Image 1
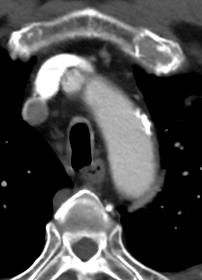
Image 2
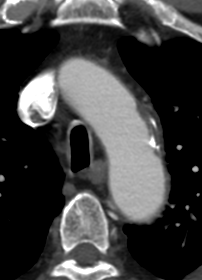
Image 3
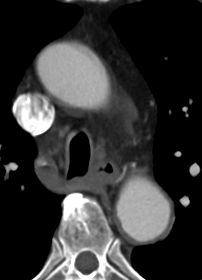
CT angiogram of the aorta, axial stack going downward.
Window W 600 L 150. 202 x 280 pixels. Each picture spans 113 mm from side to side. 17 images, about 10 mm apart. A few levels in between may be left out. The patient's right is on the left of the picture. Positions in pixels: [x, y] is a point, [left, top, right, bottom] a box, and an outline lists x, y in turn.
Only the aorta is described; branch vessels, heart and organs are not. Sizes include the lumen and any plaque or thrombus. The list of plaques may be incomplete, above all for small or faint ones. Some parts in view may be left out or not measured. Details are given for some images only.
Image 1. Aortic arch outline [93, 81, 100, 81, 106, 87, 117, 92, 126, 99, 133, 109, 138, 110, 150, 122, 149, 140, 152, 153, 152, 180, 149, 186, 139, 195, 127, 193, 114, 180, 107, 139, 98, 123, 95, 111, 85, 98, 86, 88]: not aneurysmal, dissected or narrowed, cut lengthwise, about 25 mm wide. Calcified plaque: [146, 124].
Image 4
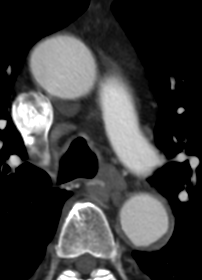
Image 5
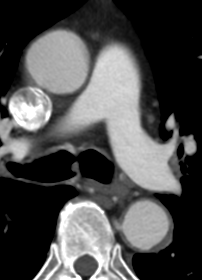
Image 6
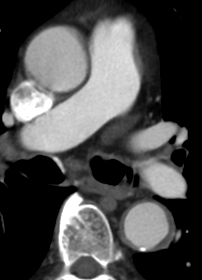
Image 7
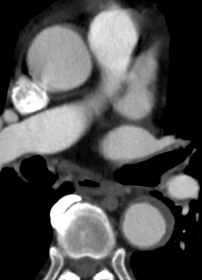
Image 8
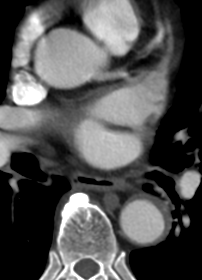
Image 6. Ascending aorta [26, 28, 84, 90]: not aneurysmal, dissected or narrowed, about 34 mm across. Descending thoracic aorta [120, 203, 175, 251]: no aneurysm, dissection or stenosis, diameter about 30 mm. Patent lumen: [145, 224]. Non-calcified wall material: [126, 240], along the right wall; [168, 239], on the left side. Calcified plaque: [143, 249], along the posterior wall.
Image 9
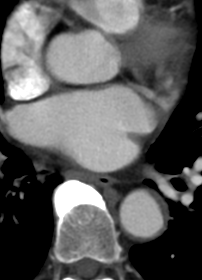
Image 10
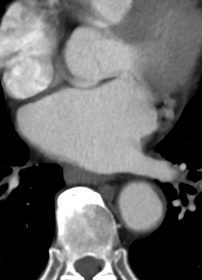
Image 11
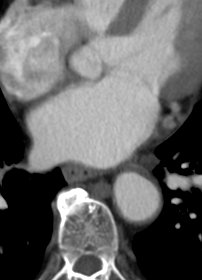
Image 9. Proximal ascending aorta [48, 31, 117, 83]: single lumen, without aneurysm or stenosis, about 30 mm wide, cut at a slant. Descending thoracic aorta [122, 190, 168, 235]: not aneurysmal, dissected or narrowed, 27 x 25 mm. Patent lumen: [140, 215]. Non-calcified wall material: [163, 208], along the left anterior wall.
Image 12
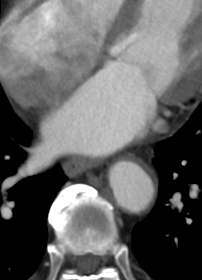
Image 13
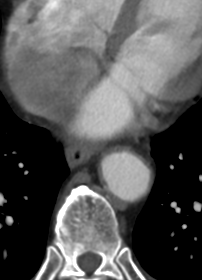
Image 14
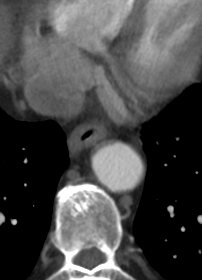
Image 13. Descending thoracic aorta [103, 153, 149, 199]: single lumen, without aneurysm or stenosis, about 24 mm wide, cut at a slant.
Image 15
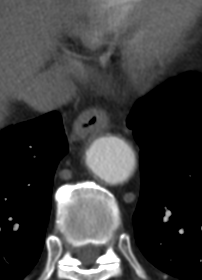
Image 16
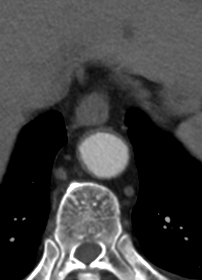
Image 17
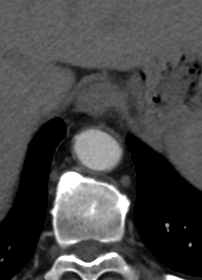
Image 17. Aorta [75, 130, 119, 169]: not aneurysmal, dissected or narrowed, 26 x 21 mm.
Conclusion:
Mild dilatation of the descending thoracic aorta, seen on image 4. Borderline calibre of the ascending aorta, seen from images 4 to 8. No dissection or stenosis on these images. Atherosclerosis, with calcified plaque and non-calcified plaque or thrombus.